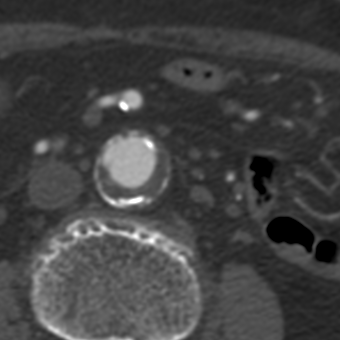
Axial CT angiogram image of the abdomen.
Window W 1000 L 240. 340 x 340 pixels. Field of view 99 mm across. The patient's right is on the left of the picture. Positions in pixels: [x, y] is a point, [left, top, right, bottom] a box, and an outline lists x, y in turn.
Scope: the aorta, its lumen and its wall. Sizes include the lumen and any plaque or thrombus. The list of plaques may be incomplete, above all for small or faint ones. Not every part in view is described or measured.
Findings:
Abdominal aorta [96, 133, 175, 207]: wall thickening from plaque or thrombus, without a tight stenosis, diameter about 23 mm. Patent lumen: outline [125, 136, 129, 142, 139, 141, 149, 151, 155, 151, 155, 168, 140, 187, 122, 187, 110, 180, 107, 167, 100, 163, 99, 155], 45% of the cross-section, near 420 HU. Non-calcified wall material: [104, 174], on the right side; [165, 165], along the left wall. Wall calcification: [136, 200], along the posterior wall; [149, 144], along the left anterior wall.
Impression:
Wall thickening (plaque or thrombus) of the abdominal aorta. Aortic wall calcification.